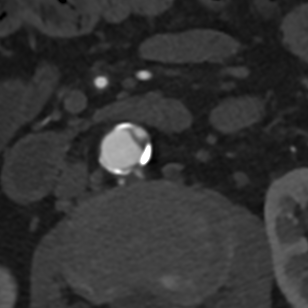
Transverse CT angiography image through the abdomen.
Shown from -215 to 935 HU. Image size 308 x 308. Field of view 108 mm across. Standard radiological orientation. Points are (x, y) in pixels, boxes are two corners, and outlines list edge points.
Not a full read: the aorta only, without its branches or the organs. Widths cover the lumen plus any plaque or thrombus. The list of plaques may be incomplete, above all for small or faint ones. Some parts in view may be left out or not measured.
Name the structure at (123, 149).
Contrast-filled lumen of the abdominal aorta.
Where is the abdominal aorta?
(99, 123)-(152, 175).
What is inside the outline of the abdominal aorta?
Contrast-filled lumen: near 550 HU. Calcified plaque: (122, 126), along the anterior wall; (145, 157), on the left side.
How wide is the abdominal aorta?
20 x 18 mm.
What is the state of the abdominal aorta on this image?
Single lumen, without aneurysm or stenosis.